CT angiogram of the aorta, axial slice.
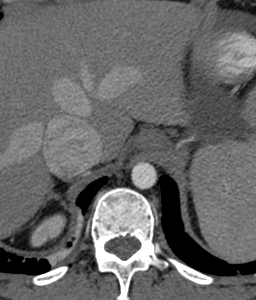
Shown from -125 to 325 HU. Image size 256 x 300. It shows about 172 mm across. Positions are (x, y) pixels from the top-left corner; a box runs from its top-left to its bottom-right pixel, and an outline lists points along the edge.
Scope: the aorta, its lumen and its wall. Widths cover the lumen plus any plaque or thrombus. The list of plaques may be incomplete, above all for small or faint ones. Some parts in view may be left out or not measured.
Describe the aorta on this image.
Aorta outline (139, 163) (147, 163) (153, 168) (155, 178) (147, 187) (140, 187) (132, 178) (133, 169): normal, 17 x 16 mm.